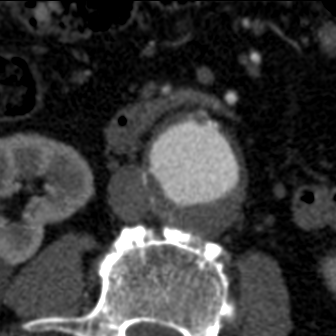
Axial CT angiography image of the abdomen.
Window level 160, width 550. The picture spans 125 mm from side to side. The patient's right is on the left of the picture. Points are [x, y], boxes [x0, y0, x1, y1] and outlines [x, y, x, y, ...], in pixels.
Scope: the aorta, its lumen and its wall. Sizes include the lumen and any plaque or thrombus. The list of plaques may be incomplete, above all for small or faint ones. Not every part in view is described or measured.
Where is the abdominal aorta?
[143, 119, 243, 226].
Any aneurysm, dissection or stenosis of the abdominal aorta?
Aneurysmal dilatation.
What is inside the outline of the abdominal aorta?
Patent lumen: [195, 160], about 260 HU. Non-calcified wall material: outline [179, 119, 184, 122, 168, 129, 153, 144, 149, 142, 157, 130], on the right anterior side; [203, 213], along the posterior wall.
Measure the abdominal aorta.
About 39 mm across.